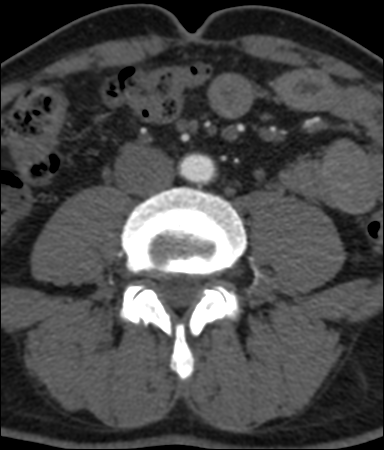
CT angiogram of the abdomen, axial slice.
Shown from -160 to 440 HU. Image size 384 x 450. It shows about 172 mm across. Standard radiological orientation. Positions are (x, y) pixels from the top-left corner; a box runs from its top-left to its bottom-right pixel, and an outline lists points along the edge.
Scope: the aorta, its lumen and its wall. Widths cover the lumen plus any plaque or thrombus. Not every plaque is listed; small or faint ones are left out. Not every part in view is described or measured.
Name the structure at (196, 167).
Contrast-filled lumen of the abdominal aorta.
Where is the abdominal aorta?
Outline (190, 152) (204, 153) (213, 159) (218, 167) (218, 176) (213, 182) (192, 182) (179, 175) (179, 160).
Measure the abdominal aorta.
About 14 mm wide, cut at a slant.
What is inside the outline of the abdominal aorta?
Contrast-filled lumen: outline (192, 155) (206, 156) (212, 162) (213, 172) (209, 179) (203, 177) (197, 182) (180, 173) (180, 165).
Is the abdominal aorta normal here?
No aneurysm, dissection or stenosis.